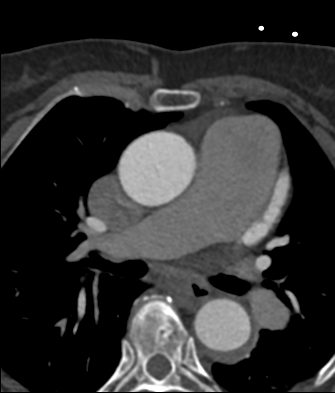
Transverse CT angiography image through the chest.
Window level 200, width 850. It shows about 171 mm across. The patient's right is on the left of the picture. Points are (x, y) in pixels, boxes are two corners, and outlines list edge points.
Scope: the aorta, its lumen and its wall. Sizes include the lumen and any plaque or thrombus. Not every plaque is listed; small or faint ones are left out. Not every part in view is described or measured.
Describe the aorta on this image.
[{"segment": "ascending aorta", "location": "(119, 131)-(195, 205)", "finding": "slightly wide (borderline), with no dissection or stenosis", "size": "about 38 mm across"},
{"segment": "descending thoracic aorta", "location": "(195, 299)-(254, 361)", "finding": "mild dilatation", "size": "measuring 33 by 28 mm", "lumen": "near 320 HU", "non-calcified wall material": "outline (251, 327) (254, 329) (251, 346) (235, 358) (221, 361) (211, 357) (204, 348) (206, 346) (219, 351) (238, 348) (249, 338), on the posterior side, near 70 HU"}]